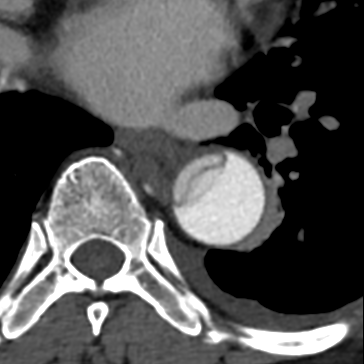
Transverse CT angiogram image through the chest.
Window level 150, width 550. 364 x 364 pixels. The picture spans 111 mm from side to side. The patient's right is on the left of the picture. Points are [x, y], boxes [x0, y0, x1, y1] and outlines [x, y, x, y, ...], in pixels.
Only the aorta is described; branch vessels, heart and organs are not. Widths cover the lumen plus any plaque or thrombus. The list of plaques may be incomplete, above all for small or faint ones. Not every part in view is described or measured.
FINDINGS
Descending thoracic aorta [174, 152, 279, 246]: dissection, 33 x 28 mm. True lumen: outline [211, 154, 216, 154, 217, 160, 206, 164, 191, 179, 187, 199, 176, 201, 174, 186, 179, 175, 195, 159], along the right anterior wall, about 230 HU. False lumen: outline [228, 152, 243, 157, 253, 166, 264, 188, 264, 210, 253, 228, 237, 239, 206, 242, 188, 233, 179, 224, 179, 217, 188, 205, 192, 179, 217, 162, 224, 165], near 340 HU. Non-calcified plaque or thrombus: [269, 217], on the left posterior side.
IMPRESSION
Dissection of the descending thoracic aorta.